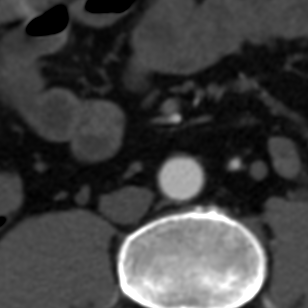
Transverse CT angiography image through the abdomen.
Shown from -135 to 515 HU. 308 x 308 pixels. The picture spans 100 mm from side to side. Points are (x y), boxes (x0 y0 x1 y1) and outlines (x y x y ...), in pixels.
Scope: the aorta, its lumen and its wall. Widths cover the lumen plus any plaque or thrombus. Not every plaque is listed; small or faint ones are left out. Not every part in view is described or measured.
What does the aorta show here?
[{"segment": "abdominal aorta", "location": "(160 159 200 199)", "finding": "normal", "size": "diameter about 14 mm"}]